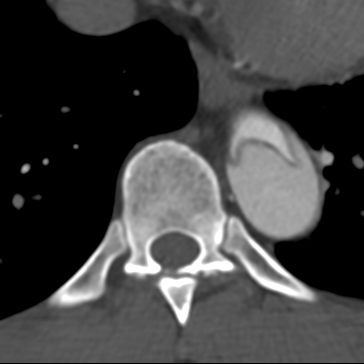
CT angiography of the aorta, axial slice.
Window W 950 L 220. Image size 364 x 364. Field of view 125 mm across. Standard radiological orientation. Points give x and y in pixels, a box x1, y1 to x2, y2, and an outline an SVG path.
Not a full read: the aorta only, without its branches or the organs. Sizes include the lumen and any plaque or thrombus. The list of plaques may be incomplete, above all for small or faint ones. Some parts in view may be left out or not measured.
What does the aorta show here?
Aorta: x1=228 y1=114 x2=317 y2=236
- finding: dissected, with a true and a false lumen
- size: short axis about 28 mm (oblique cut)
- true lumen: outline M246 114H257L278 126L288 143L286 161L278 156L279 151L272 144L264 140L247 138L236 147L232 146L234 126Z, along the anterior wall
- false lumen: outline M294 143L310 160L317 180V203L311 220L301 230L288 236H276L258 228L244 214L230 184L228 168L240 165L246 145L268 149L285 164L297 167L299 165L292 161Z, on the posterior side, near 350 HU